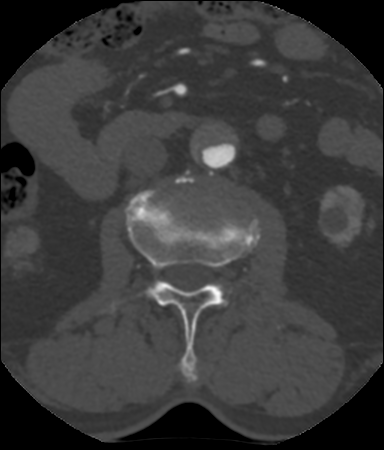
Transverse CT angiography image through the abdomen.
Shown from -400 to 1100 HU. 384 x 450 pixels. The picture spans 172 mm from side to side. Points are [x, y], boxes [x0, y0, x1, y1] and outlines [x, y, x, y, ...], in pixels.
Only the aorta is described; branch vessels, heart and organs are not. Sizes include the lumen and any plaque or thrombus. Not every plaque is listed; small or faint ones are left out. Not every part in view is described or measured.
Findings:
Abdominal aorta outline [208, 122, 227, 123, 237, 133, 239, 153, 228, 167, 205, 168, 192, 158, 191, 142, 194, 132]: dissection, with two lumens, measuring 23 by 21 mm. True lumen: outline [219, 144, 231, 144, 234, 147, 234, 157, 222, 167, 210, 167, 203, 161, 202, 151], on the posterior side, near 730 HU. False lumen: [213, 133], along the right anterior wall, near 100 HU.
Impression:
Dissection of the abdominal aorta.